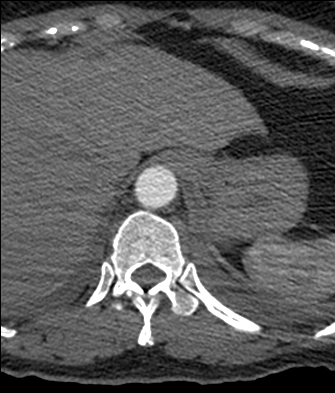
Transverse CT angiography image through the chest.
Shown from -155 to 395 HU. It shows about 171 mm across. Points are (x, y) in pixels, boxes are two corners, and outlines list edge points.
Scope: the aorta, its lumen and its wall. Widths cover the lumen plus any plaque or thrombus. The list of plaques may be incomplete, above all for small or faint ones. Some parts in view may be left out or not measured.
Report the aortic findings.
Descending thoracic aorta: (135, 166)-(176, 206)
- finding: not aneurysmal, dissected or narrowed
- size: about 21 mm across
- lumen: near 270 HU